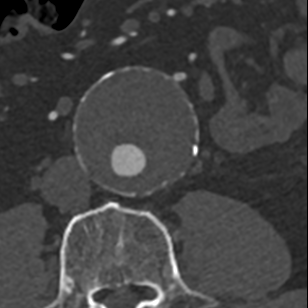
CT angiogram of the abdomen, axial slice.
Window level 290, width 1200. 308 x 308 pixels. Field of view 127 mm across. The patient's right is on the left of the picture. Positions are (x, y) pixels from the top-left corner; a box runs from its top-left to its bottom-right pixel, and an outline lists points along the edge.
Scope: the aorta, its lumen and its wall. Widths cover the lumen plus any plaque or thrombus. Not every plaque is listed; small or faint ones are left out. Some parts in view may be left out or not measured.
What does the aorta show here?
Abdominal aorta outline (134, 68) (148, 68) (173, 82) (189, 98) (190, 107) (197, 117) (195, 151) (182, 165) (182, 174) (164, 185) (154, 185) (135, 193) (112, 192) (103, 186) (96, 174) (81, 164) (74, 151) (74, 115) (78, 103) (87, 96) (92, 84) (112, 71) (130, 71): aneurysm, 52 x 51 mm. Lumen: (127, 160), on the posterior side, near 410 HU. Non-calcified plaque or thrombus: (140, 111). Calcified plaque: (107, 75), along the right anterior wall; (195, 149), along the left wall.